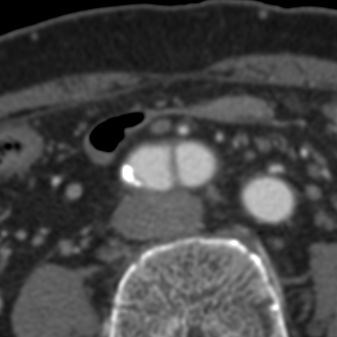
Transverse CT angiography image through the lower abdomen.
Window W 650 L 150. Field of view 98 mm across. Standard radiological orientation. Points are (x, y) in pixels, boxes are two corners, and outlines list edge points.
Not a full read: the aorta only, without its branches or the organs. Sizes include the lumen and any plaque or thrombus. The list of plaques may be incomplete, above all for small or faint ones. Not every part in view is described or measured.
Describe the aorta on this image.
[{"segment": "right iliac artery", "location": "(124, 142)-(210, 187)", "finding": "dissected, with a true and a false lumen", "size": "cut lengthwise, about 12 mm wide", "true lumen": "outline (182, 142) (205, 147) (203, 155) (210, 156) (210, 162) (177, 176) (174, 148), about 300 HU", "false lumen": "(155, 160), about 290 HU", "calcified plaque": "(127, 171)"}]